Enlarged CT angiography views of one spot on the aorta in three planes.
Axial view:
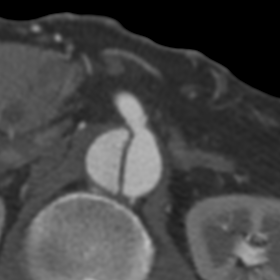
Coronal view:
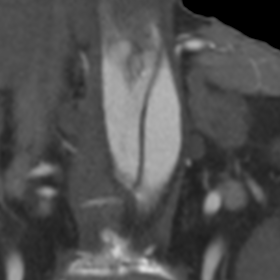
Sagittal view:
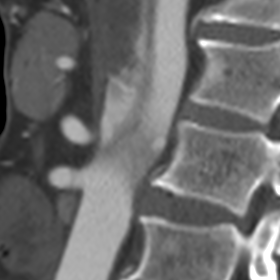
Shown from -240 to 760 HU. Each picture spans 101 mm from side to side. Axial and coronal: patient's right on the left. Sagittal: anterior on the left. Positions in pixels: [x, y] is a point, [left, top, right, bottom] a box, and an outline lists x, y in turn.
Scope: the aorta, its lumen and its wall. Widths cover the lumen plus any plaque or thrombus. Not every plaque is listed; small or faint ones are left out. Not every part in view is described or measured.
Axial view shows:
Aorta [86, 113, 160, 196]: dissection, with two lumens, 28 x 27 mm. True lumen: outline [134, 113, 145, 118, 145, 127, 154, 136, 160, 155, 160, 176, 150, 190, 138, 196, 128, 196, 124, 193, 125, 159, 135, 134, 126, 119], along the left wall, about 440 HU. False lumen: [103, 160], on the right side, about 390 HU.
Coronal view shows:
Aorta from the diaphragm to the abdominal part [100, 0, 181, 198]: dissection, up to about 26 mm wide on this picture. True lumen: [162, 130]. False lumen: [123, 104], about 400 HU. Non-calcified wall material: [129, 20].
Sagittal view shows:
Aorta from the diaphragm to the abdominal part outline [115, 0, 186, 0, 186, 65, 177, 104, 166, 142, 132, 194, 124, 233, 79, 208, 83, 190, 77, 184, 100, 150, 92, 141, 106, 107, 102, 76, 111, 74, 115, 62, 108, 58, 121, 45, 112, 42, 112, 34, 126, 25, 108, 7]: dissection, up to about 26 mm wide on this picture. True lumen: [107, 190]; [168, 54]. False lumen: [120, 108]; [141, 47]. Non-calcified wall material: [132, 15].
Abdominal aorta [55, 209, 124, 279]: not aneurysmal, dissected or narrowed, up to about 17 mm wide on this picture.
Conclusion:
Dissection of the aorta.